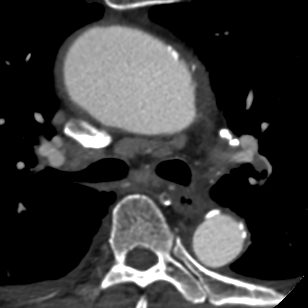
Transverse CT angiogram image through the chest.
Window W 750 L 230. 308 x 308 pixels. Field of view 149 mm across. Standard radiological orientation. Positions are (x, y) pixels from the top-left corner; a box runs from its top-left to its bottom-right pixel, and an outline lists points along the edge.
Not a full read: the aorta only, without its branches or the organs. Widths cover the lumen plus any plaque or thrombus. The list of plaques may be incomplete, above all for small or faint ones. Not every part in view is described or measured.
Findings:
Ascending aorta (59, 25)-(210, 141): aneurysmal dilatation, about 49 mm wide, cut at a slant. Non-calcified wall material: outline (70, 41) (73, 44) (67, 51) (63, 65) (63, 77) (70, 95) (67, 99) (59, 82) (59, 62) (64, 48), on the right side; outline (178, 49) (189, 54) (190, 58) (186, 61) (180, 60), on the left anterior side; outline (194, 61) (203, 68) (210, 85) (210, 103) (203, 120) (189, 134) (176, 140) (153, 141) (144, 138) (144, 134) (163, 132) (172, 134) (182, 130) (196, 116) (194, 88) (197, 86), on the left posterior side. Wall calcification: (174, 54), along the left anterior wall.
Descending thoracic aorta (193, 208)-(246, 266): no aneurysm, dissection or stenosis, diameter about 26 mm. Contrast-filled lumen: near 390 HU. Wall calcification: (212, 213), on the anterior side; (241, 226), on the left anterior side.
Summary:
Aneurysm of the ascending aorta. Calcified and non-calcified wall material.